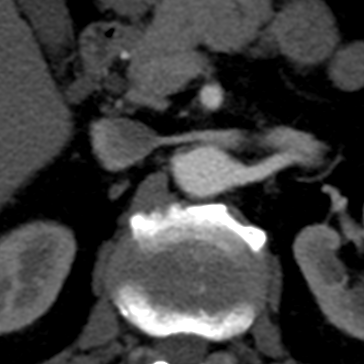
Axial CT angiography image of the abdomen.
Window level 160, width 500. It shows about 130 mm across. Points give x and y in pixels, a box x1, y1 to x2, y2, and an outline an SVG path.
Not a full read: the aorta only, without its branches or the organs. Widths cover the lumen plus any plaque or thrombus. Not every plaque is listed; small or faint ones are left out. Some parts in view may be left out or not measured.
Findings:
Abdominal aorta outline M197 147H217L232 160V183L226 189L211 196H198L190 194L177 181L175 158Z: not aneurysmal, dissected or narrowed, measuring 22 by 18 mm.
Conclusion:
No aneurysm, dissection or stenosis here.